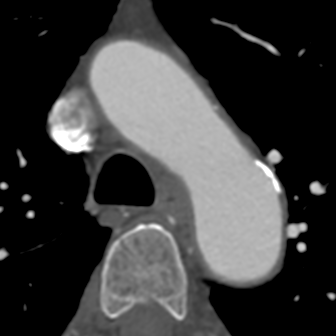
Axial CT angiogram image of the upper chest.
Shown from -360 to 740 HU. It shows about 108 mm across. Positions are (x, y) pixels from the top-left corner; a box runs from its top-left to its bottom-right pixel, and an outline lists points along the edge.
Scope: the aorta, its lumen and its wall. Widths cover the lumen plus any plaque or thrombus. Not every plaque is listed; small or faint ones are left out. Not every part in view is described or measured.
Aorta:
Aortic arch outline (117, 42) (134, 42) (167, 56) (216, 109) (216, 116) (245, 153) (272, 167) (280, 183) (276, 196) (280, 242) (274, 263) (263, 274) (254, 278) (228, 278) (210, 266) (198, 242) (194, 202) (186, 180) (157, 155) (128, 139) (107, 116) (92, 86) (92, 65) (103, 48): not aneurysmal, dissected or narrowed, cut lengthwise, about 28 mm wide. Wall calcification: (268, 172).
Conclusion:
No aneurysm, dissection or stenosis here. Atherosclerosis, with aortic wall calcification.